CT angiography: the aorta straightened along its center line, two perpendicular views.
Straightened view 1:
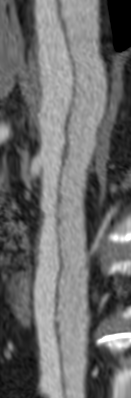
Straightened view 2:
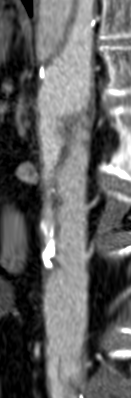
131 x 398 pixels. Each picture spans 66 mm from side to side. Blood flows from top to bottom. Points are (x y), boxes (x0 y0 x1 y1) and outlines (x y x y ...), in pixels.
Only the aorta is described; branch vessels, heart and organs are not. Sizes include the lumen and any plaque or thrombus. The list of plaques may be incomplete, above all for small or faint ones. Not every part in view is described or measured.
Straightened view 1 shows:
Aorta from the descending thoracic part to the abdominal part (34 0 105 397): dissection, up to about 31 mm wide on this picture. True lumen: outline (36 0 56 3 74 80 63 120 54 214 58 268 53 326 63 397 49 397 40 386 44 345 38 337 41 330 34 307 46 214 42 209 43 168 38 161 42 145 38 115 43 110 45 83 39 64). False lumen: outline (61 0 96 0 96 53 105 84 103 111 81 186 86 271 82 397 66 394 57 319 65 268 59 236 64 219 61 178 70 154 69 127 79 84), about 170 HU. Non-calcified plaque or thrombus: (63 24); (65 151); (67 124).
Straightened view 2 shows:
Aorta from the descending thoracic part to the abdominal part (34 0 95 397): dissected, with a true and a false lumen, greatest width here about 27 mm. True lumen: (66 85). False lumen: (53 14); (65 312). Non-calcified plaque or thrombus: (58 47); (69 126). Calcified plaque: (42 73); (49 251); (81 397).
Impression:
Dissection of the descending aorta and abdominal aorta. Aortic wall calcification.